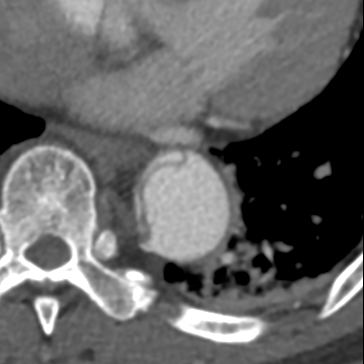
Transverse CT angiogram image through the chest.
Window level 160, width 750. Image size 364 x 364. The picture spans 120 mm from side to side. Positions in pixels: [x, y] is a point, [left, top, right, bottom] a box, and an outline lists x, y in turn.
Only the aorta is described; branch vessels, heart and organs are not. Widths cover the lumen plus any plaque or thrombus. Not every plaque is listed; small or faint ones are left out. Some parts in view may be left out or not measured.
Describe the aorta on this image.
[{"segment": "descending aorta", "location": "outline [170, 152, 200, 156, 218, 176, 226, 197, 226, 226, 222, 236, 209, 251, 191, 259, 175, 259, 155, 251, 150, 246, 152, 228, 138, 212, 138, 196, 150, 179, 150, 166]", "finding": "dissection, with two lumens", "size": "short axis about 28 mm (oblique cut)", "true lumen": "[170, 158], on the anterior side", "false lumen": "[187, 210], near 320 HU"}]